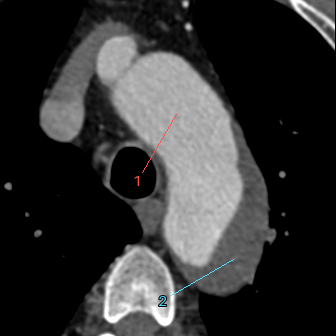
CT angiogram of the upper chest, axial slice.
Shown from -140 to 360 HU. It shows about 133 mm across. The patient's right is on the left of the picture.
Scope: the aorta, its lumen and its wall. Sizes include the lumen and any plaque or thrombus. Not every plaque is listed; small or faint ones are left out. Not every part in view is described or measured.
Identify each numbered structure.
1. Contrast-filled lumen of the aortic arch.
2. Wall thickening in the aortic arch.
Non-enhancing wall thickening in part of the aortic arch.